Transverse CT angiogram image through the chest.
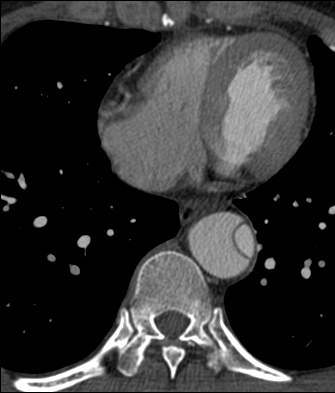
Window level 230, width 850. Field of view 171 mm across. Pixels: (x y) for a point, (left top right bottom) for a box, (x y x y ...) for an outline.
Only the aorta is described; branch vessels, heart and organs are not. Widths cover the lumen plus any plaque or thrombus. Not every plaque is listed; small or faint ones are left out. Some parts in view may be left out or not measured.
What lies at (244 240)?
True lumen of the descending thoracic aorta.
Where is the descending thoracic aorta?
(190 214 253 277).
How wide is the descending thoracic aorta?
About 32 mm across.
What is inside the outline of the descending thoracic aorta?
True lumen: outline (244 224 251 232 253 240 253 251 250 257 241 251 234 238 237 229), on the left side, near 330 HU. False lumen: (212 243), about 290 HU.
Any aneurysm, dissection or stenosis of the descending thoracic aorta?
Dissection.